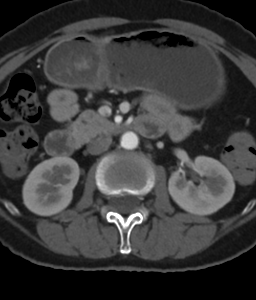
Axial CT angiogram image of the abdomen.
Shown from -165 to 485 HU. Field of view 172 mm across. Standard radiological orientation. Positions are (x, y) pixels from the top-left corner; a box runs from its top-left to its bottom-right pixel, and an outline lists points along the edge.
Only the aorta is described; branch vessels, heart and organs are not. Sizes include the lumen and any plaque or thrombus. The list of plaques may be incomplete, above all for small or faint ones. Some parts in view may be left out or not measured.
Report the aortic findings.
Abdominal aorta outline (127, 131) (133, 132) (137, 137) (137, 145) (131, 149) (127, 149) (121, 145) (121, 137): unremarkable, diameter about 12 mm. Lumen: about 350 HU.